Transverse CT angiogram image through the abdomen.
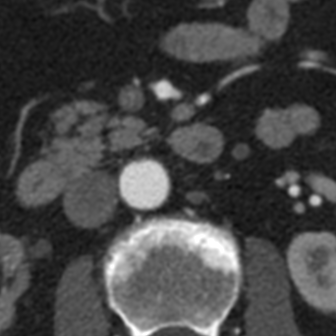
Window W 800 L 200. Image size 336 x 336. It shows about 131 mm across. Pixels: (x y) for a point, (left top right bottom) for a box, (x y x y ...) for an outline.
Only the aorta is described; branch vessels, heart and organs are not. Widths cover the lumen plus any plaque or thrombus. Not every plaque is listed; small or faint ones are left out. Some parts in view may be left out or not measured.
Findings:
Abdominal aorta outline (140 162 156 162 165 174 165 197 156 206 134 206 121 193 121 174 130 164): single lumen, without aneurysm or stenosis, measuring 19 by 18 mm.
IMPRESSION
No aneurysm, dissection or stenosis here.